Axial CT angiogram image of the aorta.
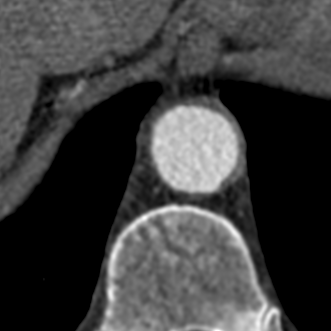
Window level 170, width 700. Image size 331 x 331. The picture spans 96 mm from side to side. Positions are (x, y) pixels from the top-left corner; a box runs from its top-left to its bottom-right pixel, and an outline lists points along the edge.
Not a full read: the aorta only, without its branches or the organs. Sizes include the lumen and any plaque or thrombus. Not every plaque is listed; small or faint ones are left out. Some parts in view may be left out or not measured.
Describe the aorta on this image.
Aorta (154, 108)-(236, 190): no aneurysm, dissection or stenosis, 25 x 24 mm. Contrast-filled lumen: near 350 HU.